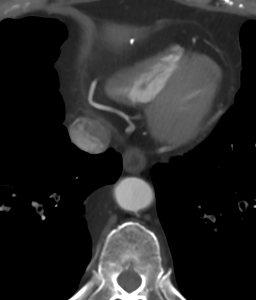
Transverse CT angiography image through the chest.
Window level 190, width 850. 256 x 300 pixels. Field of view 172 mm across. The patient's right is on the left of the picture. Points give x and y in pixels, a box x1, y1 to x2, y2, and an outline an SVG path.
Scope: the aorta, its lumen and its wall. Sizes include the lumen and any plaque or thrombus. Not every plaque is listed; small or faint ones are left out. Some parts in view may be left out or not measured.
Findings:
Descending thoracic aorta outline M127 178L139 179L150 189L151 199L145 206L138 209H127L118 202L116 188Z: no aneurysm, dissection or stenosis, measuring 24 by 21 mm. Lumen: about 330 HU.
IMPRESSION
No aneurysm, dissection or stenosis here.